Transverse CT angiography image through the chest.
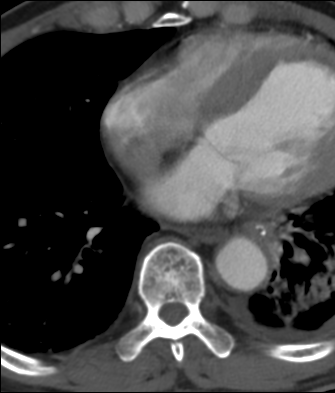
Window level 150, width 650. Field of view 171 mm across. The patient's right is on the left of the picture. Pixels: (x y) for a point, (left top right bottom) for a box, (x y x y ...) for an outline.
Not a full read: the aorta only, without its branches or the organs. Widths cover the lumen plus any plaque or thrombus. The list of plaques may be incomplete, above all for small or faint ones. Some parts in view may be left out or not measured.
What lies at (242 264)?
Contrast-filled lumen of the descending thoracic aorta.
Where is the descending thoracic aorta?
(217 238 265 289).
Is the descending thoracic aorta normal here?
Single lumen, without aneurysm or stenosis.
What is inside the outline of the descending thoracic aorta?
Contrast-filled lumen: near 230 HU.
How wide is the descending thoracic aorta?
26 x 23 mm.